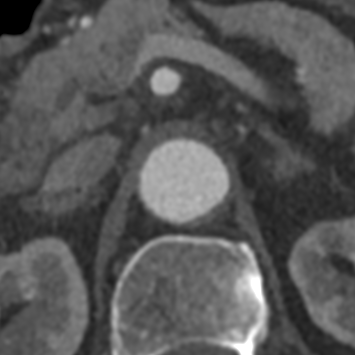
Axial CT angiography image of the aorta.
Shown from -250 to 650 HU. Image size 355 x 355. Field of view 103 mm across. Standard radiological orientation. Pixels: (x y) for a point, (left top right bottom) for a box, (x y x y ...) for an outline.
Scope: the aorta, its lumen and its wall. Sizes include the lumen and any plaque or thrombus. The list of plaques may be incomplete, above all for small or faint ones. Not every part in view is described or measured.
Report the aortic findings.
[{"segment": "aorta", "location": "(139 140 230 226)", "finding": "single lumen, without aneurysm or stenosis", "size": "measuring 28 by 24 mm", "non-calcified plaque or thrombus": "(211 215), on the left posterior side"}]